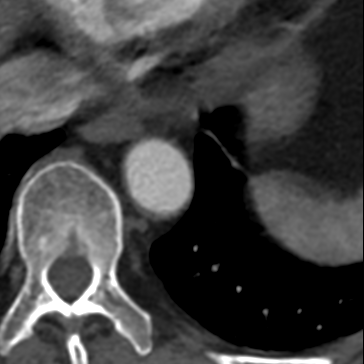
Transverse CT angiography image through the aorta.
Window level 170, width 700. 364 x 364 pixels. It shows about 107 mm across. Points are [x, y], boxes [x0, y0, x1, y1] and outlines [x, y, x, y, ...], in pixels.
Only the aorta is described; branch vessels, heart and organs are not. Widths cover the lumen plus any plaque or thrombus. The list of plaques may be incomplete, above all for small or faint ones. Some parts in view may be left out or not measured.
FINDINGS
Aorta [129, 143, 187, 209]: not aneurysmal, dissected or narrowed, measuring 21 by 17 mm. Patent lumen: near 290 HU.
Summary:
No aneurysm, dissection or stenosis here.